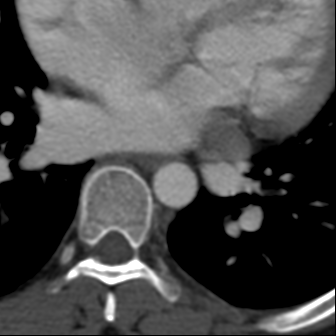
Axial CT angiogram image of the chest.
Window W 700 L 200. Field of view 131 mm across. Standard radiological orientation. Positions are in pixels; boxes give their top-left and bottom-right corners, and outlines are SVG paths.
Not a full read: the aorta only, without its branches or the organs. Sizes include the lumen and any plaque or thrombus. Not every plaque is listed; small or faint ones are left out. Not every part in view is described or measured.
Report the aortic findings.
Descending aorta x1=155 y1=164 x2=194 y2=204: unremarkable, 16 x 16 mm.